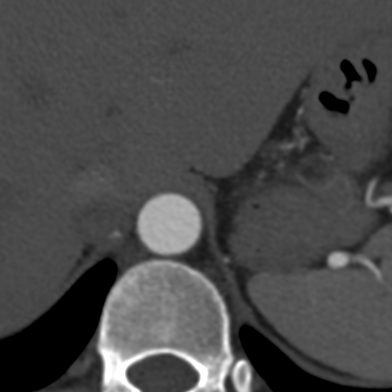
CT angiogram of the aorta, axial slice.
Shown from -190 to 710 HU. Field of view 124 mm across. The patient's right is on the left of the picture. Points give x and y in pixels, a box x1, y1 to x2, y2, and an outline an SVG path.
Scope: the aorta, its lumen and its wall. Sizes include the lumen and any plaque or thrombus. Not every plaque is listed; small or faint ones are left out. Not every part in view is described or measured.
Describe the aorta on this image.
Aorta: x1=138 y1=194 x2=200 y2=254
- finding: no aneurysm, dissection or stenosis
- size: diameter about 20 mm
- lumen: about 410 HU